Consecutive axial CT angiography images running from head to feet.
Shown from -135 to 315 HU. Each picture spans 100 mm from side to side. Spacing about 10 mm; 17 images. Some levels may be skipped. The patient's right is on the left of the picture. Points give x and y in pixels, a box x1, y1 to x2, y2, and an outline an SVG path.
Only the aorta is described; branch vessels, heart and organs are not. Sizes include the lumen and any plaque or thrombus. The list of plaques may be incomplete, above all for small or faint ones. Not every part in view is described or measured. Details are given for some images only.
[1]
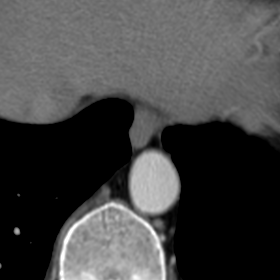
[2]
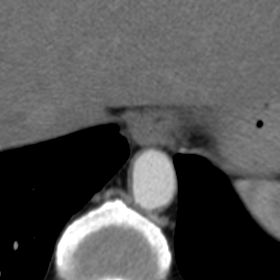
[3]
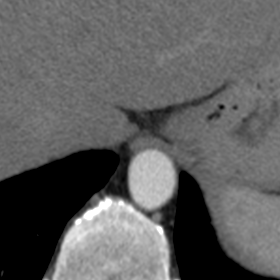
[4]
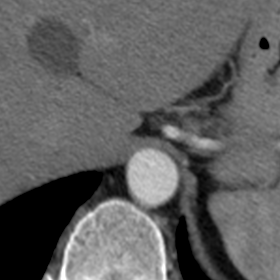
Image 3. Aorta outline M143 150L162 152L172 162L174 170L170 196L155 207L140 206L130 191V165Z: single lumen, without aneurysm or stenosis, short axis about 16 mm (oblique cut).
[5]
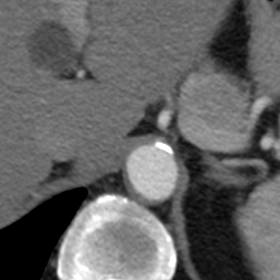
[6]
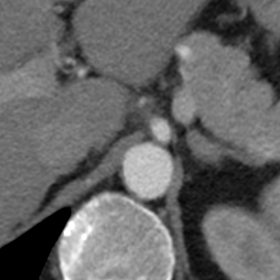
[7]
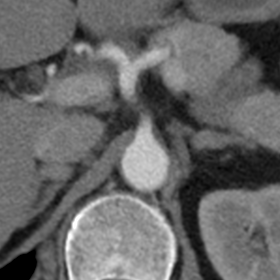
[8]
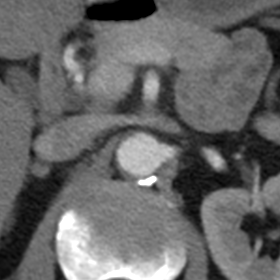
Image 6. Aorta outline M143 143L161 147L172 162V183L155 198H141L124 181V154L134 145Z: no aneurysm, dissection or stenosis, measuring 20 by 18 mm.
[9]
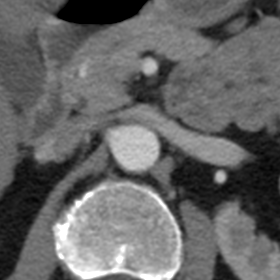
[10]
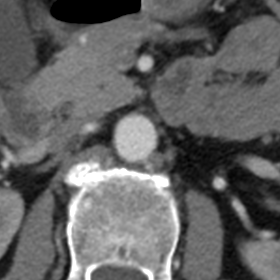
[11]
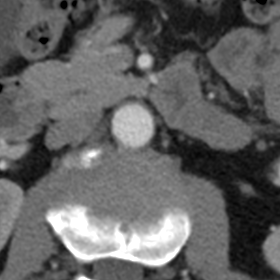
Image 9. Abdominal aorta outline M119 126H143L155 136L159 152L147 168L126 170L117 161L111 145V132Z: no aneurysm, dissection or stenosis, 18 x 16 mm.
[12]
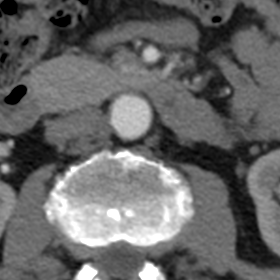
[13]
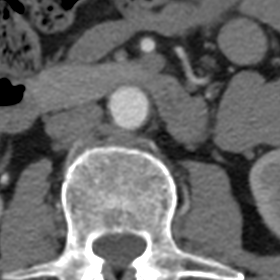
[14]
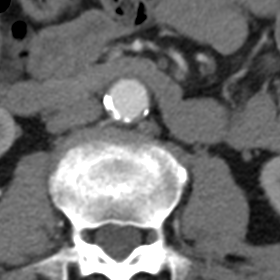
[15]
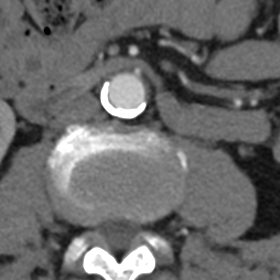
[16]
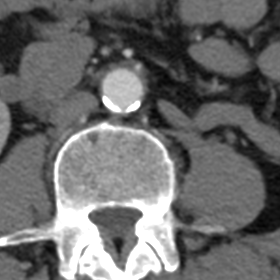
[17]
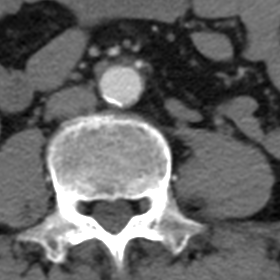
Image 15. Abdominal aorta outline M119 73H134L144 87V107L135 116L117 117L102 106L103 85Z: not aneurysmal, dissected or narrowed, 17 x 15 mm. Patent lumen: (x=126, y=91). Calcified plaque: (x=124, y=113), along the posterior wall.
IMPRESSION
No aneurysm, dissection or stenosis on these images. Atherosclerosis, with calcified plaque.